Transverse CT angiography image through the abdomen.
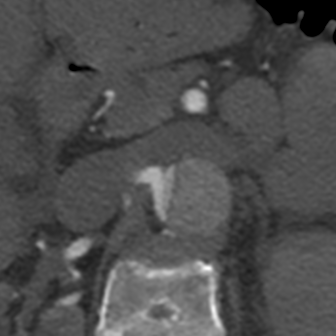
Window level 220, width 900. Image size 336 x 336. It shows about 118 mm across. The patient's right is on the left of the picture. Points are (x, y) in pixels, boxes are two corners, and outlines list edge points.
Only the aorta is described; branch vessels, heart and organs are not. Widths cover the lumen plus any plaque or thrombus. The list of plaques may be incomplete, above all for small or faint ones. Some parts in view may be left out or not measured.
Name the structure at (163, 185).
True lumen of the abdominal aorta.
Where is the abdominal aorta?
(151, 161)-(226, 228).
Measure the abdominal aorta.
28 x 24 mm.
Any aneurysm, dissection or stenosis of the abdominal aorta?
Dissected, with a true and a false lumen.
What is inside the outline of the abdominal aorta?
True lumen: (163, 185), along the right wall. False lumen: (195, 193), on the left anterior side; (216, 216), on the left posterior side; (219, 192), on the left side.